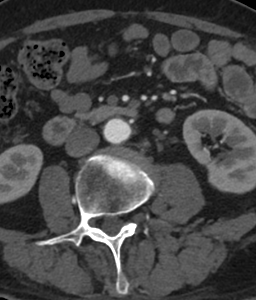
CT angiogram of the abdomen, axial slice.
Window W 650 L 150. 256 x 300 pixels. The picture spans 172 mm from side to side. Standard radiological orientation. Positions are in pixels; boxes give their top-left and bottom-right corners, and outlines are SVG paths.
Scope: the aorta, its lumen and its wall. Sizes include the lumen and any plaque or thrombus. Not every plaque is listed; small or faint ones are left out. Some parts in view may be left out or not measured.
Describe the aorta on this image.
Abdominal aorta: outline M112 120H120L128 126L129 133L125 138L119 141H111L106 137V126Z
- finding: not aneurysmal, dissected or narrowed
- size: 17 x 15 mm
- patent lumen: about 320 HU